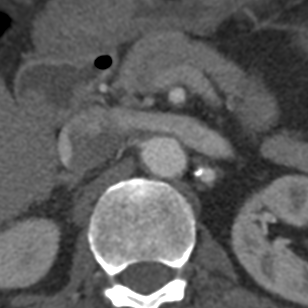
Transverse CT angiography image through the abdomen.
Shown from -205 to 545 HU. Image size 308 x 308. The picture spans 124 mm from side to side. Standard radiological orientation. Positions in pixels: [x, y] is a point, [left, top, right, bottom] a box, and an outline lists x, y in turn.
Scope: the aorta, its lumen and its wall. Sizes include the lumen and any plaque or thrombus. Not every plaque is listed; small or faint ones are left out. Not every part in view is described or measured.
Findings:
Abdominal aorta [142, 136, 184, 175]: not aneurysmal, dissected or narrowed, measuring 18 by 16 mm.
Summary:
No aneurysm, dissection or stenosis here.